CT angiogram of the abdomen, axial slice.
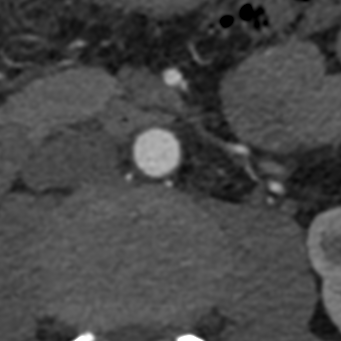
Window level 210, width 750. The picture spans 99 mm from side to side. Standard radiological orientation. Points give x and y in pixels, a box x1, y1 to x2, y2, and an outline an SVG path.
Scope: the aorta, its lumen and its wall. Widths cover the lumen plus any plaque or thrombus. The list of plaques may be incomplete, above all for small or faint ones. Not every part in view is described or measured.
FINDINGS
Abdominal aorta outline M145 131H167L179 145L176 164L159 176L145 173L136 164L134 145Z: unremarkable, diameter about 13 mm. Contrast-filled lumen: near 330 HU.
Conclusion:
Normal aorta here.